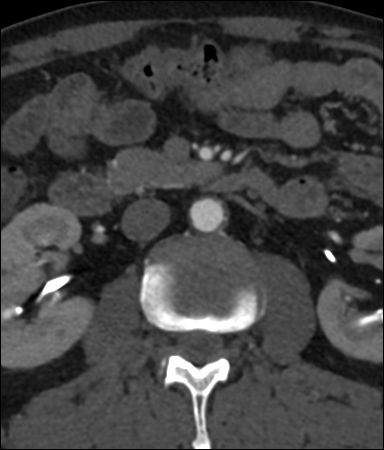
CT angiography of the abdomen, axial slice.
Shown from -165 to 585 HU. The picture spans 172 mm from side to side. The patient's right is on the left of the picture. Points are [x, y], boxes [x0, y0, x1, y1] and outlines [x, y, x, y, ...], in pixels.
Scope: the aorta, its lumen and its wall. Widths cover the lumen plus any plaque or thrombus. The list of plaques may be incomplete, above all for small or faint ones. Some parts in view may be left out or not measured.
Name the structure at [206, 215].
Contrast-filled lumen of the abdominal aorta.
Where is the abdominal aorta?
[191, 200, 222, 230].
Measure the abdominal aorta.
Diameter about 14 mm.
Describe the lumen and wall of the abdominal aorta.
Contrast-filled lumen: near 340 HU.
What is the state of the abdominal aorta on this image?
Not aneurysmal, dissected or narrowed.